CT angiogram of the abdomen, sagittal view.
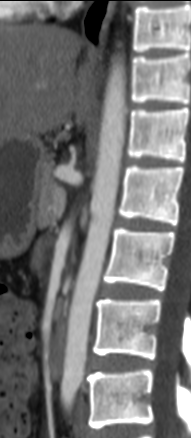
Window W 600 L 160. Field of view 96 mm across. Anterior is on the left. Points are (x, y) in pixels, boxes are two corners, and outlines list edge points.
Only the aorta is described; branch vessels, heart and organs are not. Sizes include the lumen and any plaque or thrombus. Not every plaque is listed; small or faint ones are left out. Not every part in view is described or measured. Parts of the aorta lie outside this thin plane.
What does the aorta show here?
Aorta from the diaphragm to the abdominal part outline (113, 70) (120, 70) (123, 81) (124, 111) (123, 138) (112, 219) (97, 286) (90, 306) (82, 371) (84, 373) (77, 389) (62, 389) (70, 310) (93, 220) (91, 203) (98, 169) (102, 123) (105, 118) (107, 93): normal, only partly in this plane.